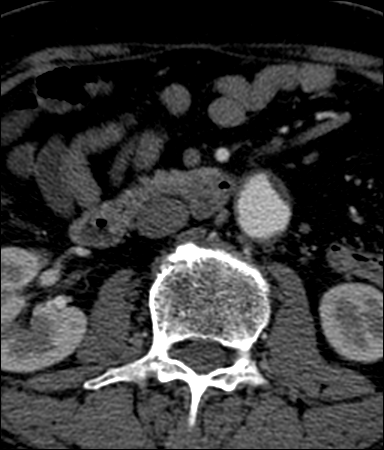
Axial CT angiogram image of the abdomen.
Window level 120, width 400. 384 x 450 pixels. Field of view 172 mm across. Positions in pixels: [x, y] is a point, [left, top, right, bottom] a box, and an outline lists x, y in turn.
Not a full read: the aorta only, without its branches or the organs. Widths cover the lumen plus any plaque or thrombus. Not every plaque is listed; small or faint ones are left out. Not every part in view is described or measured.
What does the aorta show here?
Abdominal aorta outline [255, 174, 263, 174, 266, 177, 269, 185, 288, 208, 285, 227, 264, 239, 251, 236, 243, 230, 237, 210, 240, 192]: single lumen, without aneurysm or stenosis, about 22 mm wide, cut at a slant. Lumen: about 190 HU.